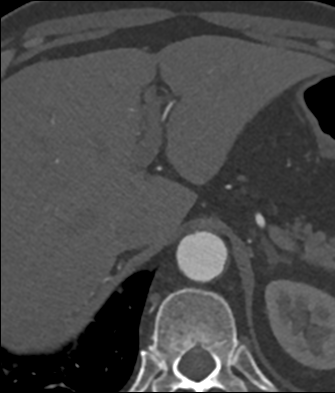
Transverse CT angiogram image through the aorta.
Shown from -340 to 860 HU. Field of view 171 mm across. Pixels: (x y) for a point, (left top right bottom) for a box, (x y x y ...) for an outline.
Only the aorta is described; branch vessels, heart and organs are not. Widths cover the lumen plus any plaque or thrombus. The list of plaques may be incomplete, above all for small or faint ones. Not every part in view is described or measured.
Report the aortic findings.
Aorta (178 233 228 281): no aneurysm, dissection or stenosis, 27 x 24 mm. Non-calcified wall material: (225 266), on the left posterior side, near 50 HU.